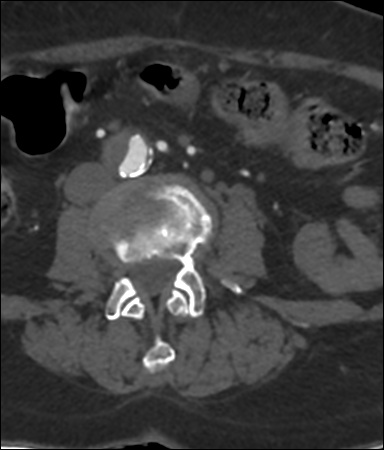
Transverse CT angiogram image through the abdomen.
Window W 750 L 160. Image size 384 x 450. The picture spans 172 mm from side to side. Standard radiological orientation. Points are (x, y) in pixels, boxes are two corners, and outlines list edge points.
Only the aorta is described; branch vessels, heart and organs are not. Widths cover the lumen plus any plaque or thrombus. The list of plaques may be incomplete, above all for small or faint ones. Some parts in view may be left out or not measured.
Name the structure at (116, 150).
False lumen of the abdominal aorta.
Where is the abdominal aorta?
(104, 132)-(147, 174).
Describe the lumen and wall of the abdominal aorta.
True lumen: outline (132, 137) (143, 138) (143, 143) (147, 145) (147, 155) (135, 170) (127, 172) (120, 169) (120, 165) (129, 152), along the left wall, near 360 HU. False lumen: outline (119, 132) (131, 132) (132, 136) (129, 139) (128, 152) (119, 165) (119, 173) (114, 173) (105, 164) (104, 147) (105, 143), along the right wall, near 50 HU.
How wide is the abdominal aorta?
About 20 mm across.
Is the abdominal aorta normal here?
Dissected, with a true and a false lumen.